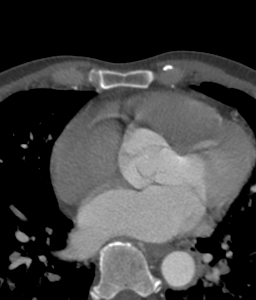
Transverse CT angiography image through the chest.
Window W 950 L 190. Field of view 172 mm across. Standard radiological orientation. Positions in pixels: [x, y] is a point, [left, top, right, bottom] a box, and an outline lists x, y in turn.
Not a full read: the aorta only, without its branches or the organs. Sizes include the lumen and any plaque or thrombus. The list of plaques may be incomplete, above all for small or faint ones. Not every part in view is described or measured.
Findings:
Descending thoracic aorta [162, 251, 194, 286]: not aneurysmal, dissected or narrowed, 24 x 22 mm.
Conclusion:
No aneurysm, dissection or stenosis here.